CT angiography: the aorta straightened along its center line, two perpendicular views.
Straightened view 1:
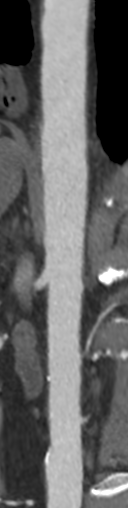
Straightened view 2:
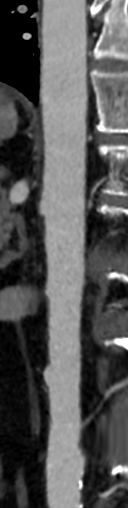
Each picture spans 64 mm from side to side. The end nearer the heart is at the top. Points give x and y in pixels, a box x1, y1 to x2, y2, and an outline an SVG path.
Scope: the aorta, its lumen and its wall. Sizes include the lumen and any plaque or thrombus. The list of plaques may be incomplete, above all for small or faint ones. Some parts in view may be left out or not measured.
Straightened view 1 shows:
Aorta from the descending thoracic part to the abdominal part outline M45 0H87L82 105L85 187L76 331L79 354L77 413L81 419L78 425L79 507H49L44 457L52 444L50 285L43 275L47 265L42 144L46 120L42 82Z: single lumen, without aneurysm or stenosis, up to about 21 mm wide on this picture. Wall calcification: (x=47, y=460).
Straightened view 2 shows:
Aorta from the descending thoracic part to the abdominal part outline M44 0H84L85 12L84 254L78 304L79 427L76 442L85 459L78 496L81 507H51L48 500L47 459L53 419L47 383L51 366V303L46 293L49 260L46 217L42 213L46 167L41 94Z: not aneurysmal, dissected or narrowed, greatest width here about 22 mm. Wall calcification: (x=80, y=483); (x=80, y=506).
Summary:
No aneurysm, dissection or stenosis here. Atherosclerosis, with aortic wall calcification.